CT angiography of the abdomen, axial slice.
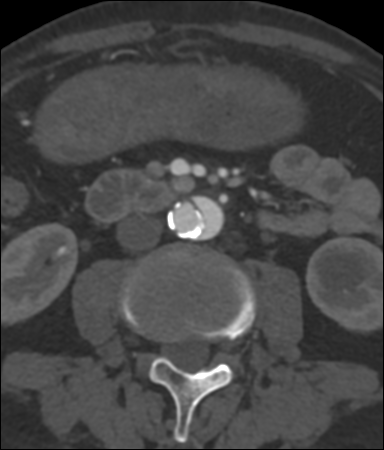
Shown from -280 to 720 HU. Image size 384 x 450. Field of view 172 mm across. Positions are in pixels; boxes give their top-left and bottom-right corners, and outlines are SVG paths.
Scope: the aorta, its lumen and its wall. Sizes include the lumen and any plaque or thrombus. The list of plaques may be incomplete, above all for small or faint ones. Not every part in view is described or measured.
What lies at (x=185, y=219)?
True lumen of the abdominal aorta.
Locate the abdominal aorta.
x1=168 y1=197 x2=222 y2=239.
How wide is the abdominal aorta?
25 x 19 mm.
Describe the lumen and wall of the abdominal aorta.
True lumen: outline M183 203L192 205L191 212L195 223L191 230H176L174 216Z, on the right side. False lumen: (x=210, y=210), on the left side, about 380 HU. Calcified plaque: (x=171, y=224), on the right side; (x=193, y=234), on the posterior side.
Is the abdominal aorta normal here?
Dissected, with a true and a false lumen.